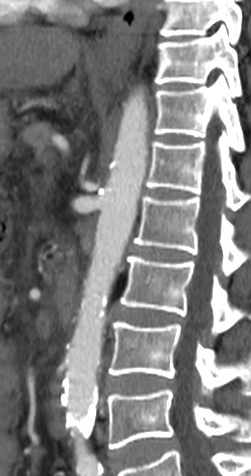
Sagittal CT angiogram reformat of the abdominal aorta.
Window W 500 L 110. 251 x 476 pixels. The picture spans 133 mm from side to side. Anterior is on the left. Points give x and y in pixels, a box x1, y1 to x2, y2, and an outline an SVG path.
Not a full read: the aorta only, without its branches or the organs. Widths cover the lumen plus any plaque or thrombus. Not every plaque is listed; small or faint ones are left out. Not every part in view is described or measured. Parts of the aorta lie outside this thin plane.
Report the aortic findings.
Aorta from the diaphragm to the abdominal part outline M130 92L149 93L148 157L134 228L106 294L95 423L91 432H70L68 410L61 405L66 348L79 324L94 258L99 219L94 198L111 175L108 164Z: single lumen, without aneurysm or stenosis, greatest width here about 22 mm. Non-calcified wall material: (x=132, y=94); outline M142 92L149 93V114H147L145 102L142 100Z. Wall calcification: (x=64, y=400); (x=69, y=421); (x=90, y=420); (x=101, y=191); (x=104, y=302); (x=112, y=165).